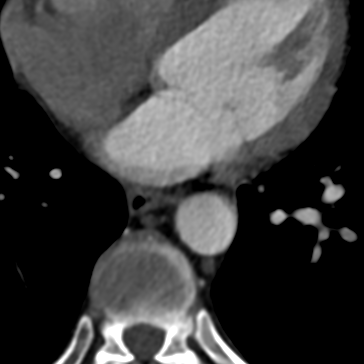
Transverse CT angiogram image through the chest.
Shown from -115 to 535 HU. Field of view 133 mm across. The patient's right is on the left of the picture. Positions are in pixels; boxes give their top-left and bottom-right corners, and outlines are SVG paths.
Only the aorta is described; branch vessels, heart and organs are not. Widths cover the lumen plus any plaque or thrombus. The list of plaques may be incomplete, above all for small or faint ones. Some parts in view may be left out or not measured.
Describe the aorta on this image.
Descending aorta outline M195 196H218L234 211V233L229 244L219 252L201 254L180 235L176 225L178 209L184 201Z: not aneurysmal, dissected or narrowed, diameter about 22 mm.